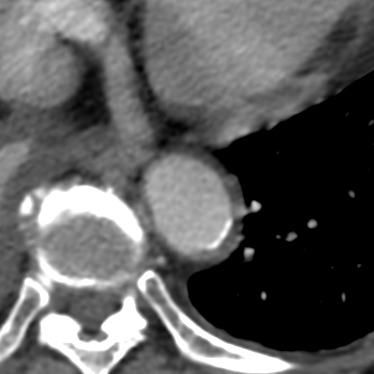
Transverse CT angiogram image through the chest.
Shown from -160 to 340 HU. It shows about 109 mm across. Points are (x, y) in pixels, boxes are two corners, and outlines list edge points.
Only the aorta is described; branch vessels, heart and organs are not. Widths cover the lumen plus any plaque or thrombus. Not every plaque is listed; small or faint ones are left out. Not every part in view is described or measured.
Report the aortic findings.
Descending thoracic aorta (148, 160)-(230, 251): not aneurysmal, dissected or narrowed, about 22 mm wide, cut at a slant. Wall calcification: (223, 234), along the left posterior wall.